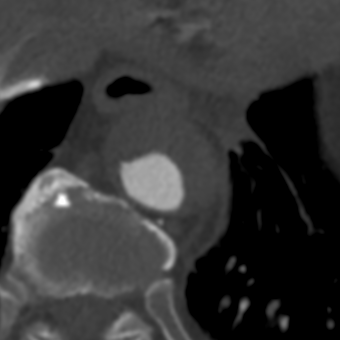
CT angiogram of the chest, axial slice.
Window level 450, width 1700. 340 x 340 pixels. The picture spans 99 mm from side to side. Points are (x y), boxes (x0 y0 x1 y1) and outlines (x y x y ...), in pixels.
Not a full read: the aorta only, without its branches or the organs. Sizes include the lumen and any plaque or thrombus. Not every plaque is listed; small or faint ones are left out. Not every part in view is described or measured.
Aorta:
Descending aorta (109 108 218 213): dissection, diameter about 32 mm. True lumen: outline (150 152 169 156 184 180 184 198 173 211 139 204 122 187 120 164), on the right posterior side. False lumen: (175 136), along the left anterior wall, about 50 HU.
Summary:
Dissection of the descending aorta.